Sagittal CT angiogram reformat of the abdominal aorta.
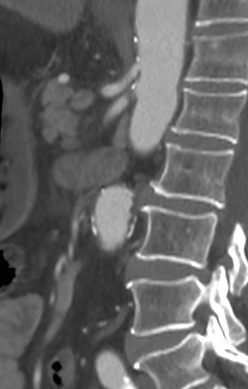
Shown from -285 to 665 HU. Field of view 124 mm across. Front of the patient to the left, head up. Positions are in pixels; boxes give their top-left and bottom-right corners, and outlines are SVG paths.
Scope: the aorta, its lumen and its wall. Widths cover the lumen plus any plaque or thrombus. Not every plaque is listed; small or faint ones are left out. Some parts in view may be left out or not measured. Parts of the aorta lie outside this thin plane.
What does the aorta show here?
[{"segment": "aorta from the descending thoracic part to the abdominal part", "location": "x1=129 y1=0 x2=186 y2=150", "finding": "not aneurysmal, dissected or narrowed", "size": "up to about 24 mm wide on this picture"},
{"segment": "abdominal aorta", "location": "x1=93 y1=186 x2=136 y2=248", "finding": "no aneurysm, dissection or stenosis", "size": "up to about 21 mm wide on this picture", "non-calcified wall material": "(x=133, y=214), about 50 HU"}]